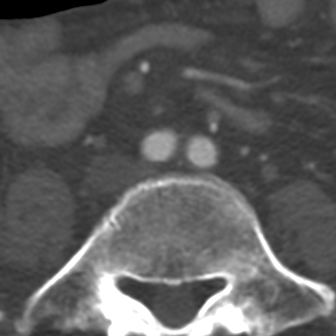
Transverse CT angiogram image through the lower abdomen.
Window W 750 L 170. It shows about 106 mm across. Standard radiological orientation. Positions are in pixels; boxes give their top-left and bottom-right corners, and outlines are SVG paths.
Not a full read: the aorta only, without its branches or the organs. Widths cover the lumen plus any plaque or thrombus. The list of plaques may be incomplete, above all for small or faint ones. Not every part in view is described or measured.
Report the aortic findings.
Right iliac artery x1=144 y1=132 x2=175 y2=161: no aneurysm, dissection or stenosis, short axis about 9 mm (oblique cut).
Left iliac artery x1=188 y1=138 x2=215 y2=167: no aneurysm, dissection or stenosis, about 9 mm wide, cut at a slant. Patent lumen: near 260 HU.